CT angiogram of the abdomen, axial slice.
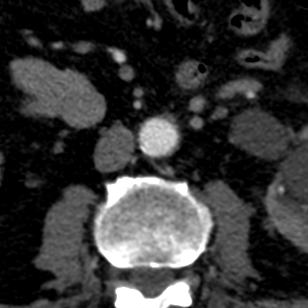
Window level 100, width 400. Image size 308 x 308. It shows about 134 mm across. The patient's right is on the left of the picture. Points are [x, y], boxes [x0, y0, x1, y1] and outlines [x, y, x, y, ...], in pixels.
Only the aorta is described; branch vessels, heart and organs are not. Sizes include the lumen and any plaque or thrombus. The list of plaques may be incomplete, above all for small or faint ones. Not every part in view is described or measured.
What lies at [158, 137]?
Lumen of the abdominal aorta.
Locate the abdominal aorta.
[137, 115, 178, 155].
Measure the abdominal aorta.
Diameter about 18 mm.
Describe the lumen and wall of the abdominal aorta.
Lumen: outline [153, 119, 167, 122, 176, 135, 175, 143, 166, 152, 155, 155, 140, 139, 143, 128].
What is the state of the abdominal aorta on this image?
Not aneurysmal, dissected or narrowed.